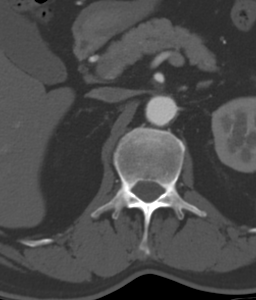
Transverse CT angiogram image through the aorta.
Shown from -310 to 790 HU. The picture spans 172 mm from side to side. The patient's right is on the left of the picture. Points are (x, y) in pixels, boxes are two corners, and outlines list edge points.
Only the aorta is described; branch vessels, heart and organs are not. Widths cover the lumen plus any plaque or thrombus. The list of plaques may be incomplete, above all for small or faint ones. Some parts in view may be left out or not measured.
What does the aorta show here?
Aorta outline (161, 95) (172, 98) (178, 108) (175, 119) (165, 125) (158, 125) (152, 122) (146, 114) (148, 103) (153, 98): not aneurysmal, dissected or narrowed, about 21 mm across. Lumen: about 440 HU.